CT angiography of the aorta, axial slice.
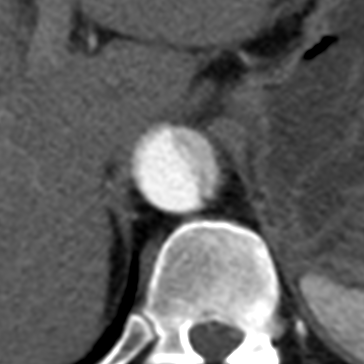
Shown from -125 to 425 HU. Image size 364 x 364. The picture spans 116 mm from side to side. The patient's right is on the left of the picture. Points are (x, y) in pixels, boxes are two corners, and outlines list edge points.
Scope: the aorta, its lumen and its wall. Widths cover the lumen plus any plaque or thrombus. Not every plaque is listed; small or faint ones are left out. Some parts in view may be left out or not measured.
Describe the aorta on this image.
Aorta: (133, 124)-(218, 213)
- finding: dissected, with a true and a false lumen
- size: about 28 mm across
- true lumen: outline (179, 126) (198, 132) (213, 151) (218, 182) (211, 187) (210, 196) (200, 194) (198, 166) (172, 136) (172, 129), on the left anterior side
- false lumen: outline (160, 124) (169, 125) (171, 136) (188, 153) (193, 169) (199, 173) (202, 205) (198, 209) (183, 213) (165, 211) (145, 197) (133, 177) (135, 143), about 380 HU